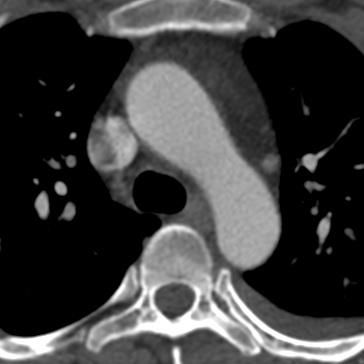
Transverse CT angiogram image through the upper chest.
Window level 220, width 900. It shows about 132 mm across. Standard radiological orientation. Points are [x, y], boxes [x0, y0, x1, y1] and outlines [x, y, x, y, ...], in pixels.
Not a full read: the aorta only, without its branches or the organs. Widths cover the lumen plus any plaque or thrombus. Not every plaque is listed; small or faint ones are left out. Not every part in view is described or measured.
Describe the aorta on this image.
Aortic arch outline [155, 66, 170, 66, 183, 71, 202, 90, 229, 145, 268, 195, 278, 220, 278, 232, 272, 246, 255, 264, 235, 263, 221, 249, 205, 187, 155, 159, 123, 122, 123, 98, 136, 77]: unremarkable, seen along its length, about 29 mm in width. Contrast-filled lumen: about 340 HU.